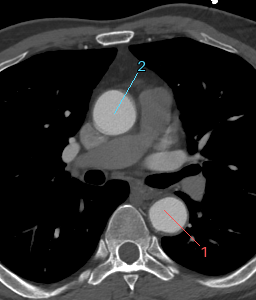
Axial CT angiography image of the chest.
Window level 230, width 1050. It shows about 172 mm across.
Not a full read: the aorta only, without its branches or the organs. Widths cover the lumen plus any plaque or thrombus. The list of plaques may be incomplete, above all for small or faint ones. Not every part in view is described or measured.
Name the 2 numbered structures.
1. Lumen of the descending thoracic aorta.
2. Lumen of the ascending aorta.
No aneurysm, dissection or stenosis here.